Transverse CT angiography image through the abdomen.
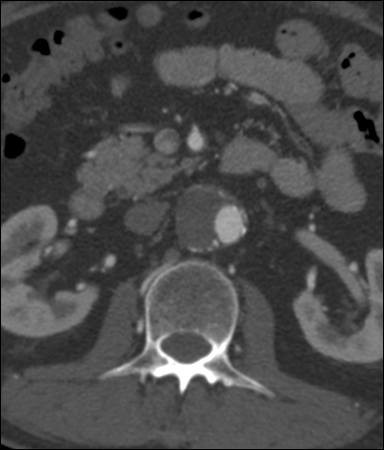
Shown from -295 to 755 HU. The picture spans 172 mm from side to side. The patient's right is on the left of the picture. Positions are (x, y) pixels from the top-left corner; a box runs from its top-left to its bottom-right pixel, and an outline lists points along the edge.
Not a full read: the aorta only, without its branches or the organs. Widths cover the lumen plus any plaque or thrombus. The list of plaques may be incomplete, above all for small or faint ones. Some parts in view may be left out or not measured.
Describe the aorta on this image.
[{"segment": "abdominal aorta", "location": "outline (198, 188) (218, 189) (243, 210) (246, 224) (242, 236) (201, 251) (195, 251) (182, 238) (176, 226) (177, 206) (186, 194)", "finding": "dissected, with a true and a false lumen", "size": "32 x 28 mm", "true lumen": "(228, 224), on the left side, about 370 HU", "false lumen": "(196, 216), along the right wall, about 20 HU"}]